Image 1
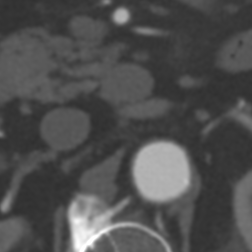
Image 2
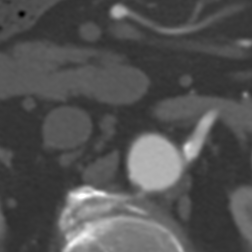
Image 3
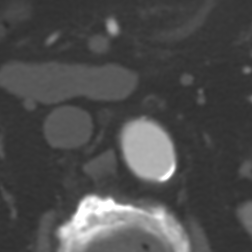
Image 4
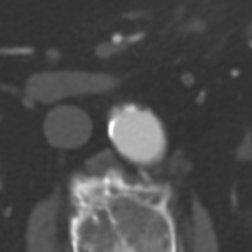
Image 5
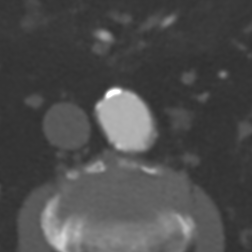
Axial CT angiography series of the aorta from top to bottom.
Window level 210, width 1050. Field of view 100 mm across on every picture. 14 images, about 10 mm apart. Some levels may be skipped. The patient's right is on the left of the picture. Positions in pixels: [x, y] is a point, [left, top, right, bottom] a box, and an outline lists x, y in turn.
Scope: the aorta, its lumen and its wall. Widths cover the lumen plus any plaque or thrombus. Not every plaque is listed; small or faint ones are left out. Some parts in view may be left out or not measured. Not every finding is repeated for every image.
Image 3. Abdominal aorta [122, 118, 175, 182]: no aneurysm, dissection or stenosis, about 19 mm wide, cut at a slant. Wall calcification: [166, 176], on the left posterior side.
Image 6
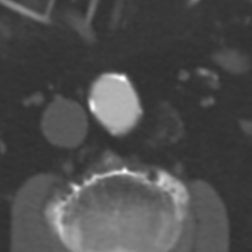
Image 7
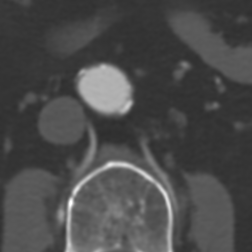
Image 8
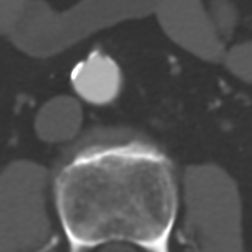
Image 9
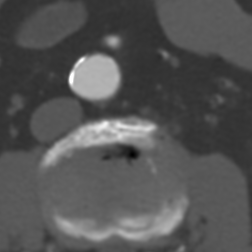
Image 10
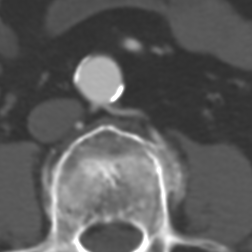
Image 8. Abdominal aorta [69, 53, 119, 102]: no aneurysm, dissection or stenosis, about 20 mm across. Wall calcification: [74, 73], along the right wall.
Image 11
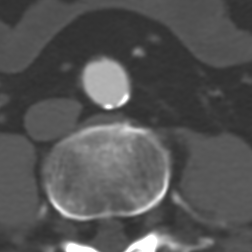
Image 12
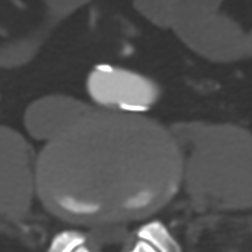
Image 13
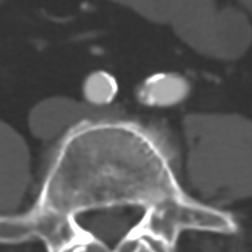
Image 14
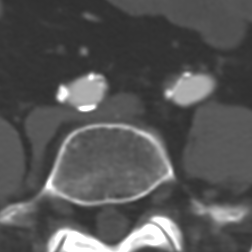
Image 11. Abdominal aorta [83, 58, 131, 109]: single lumen, without aneurysm or stenosis, measuring 22 by 18 mm. Wall calcification: [108, 106], along the left posterior wall.
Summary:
No aneurysm, dissection or stenosis on these images. Atherosclerosis, with aortic wall calcification.